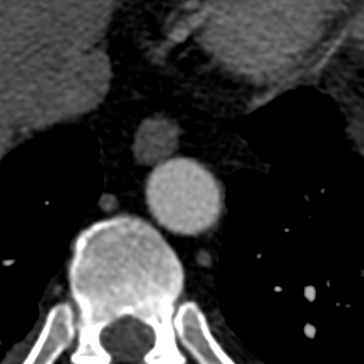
Transverse CT angiography image through the chest.
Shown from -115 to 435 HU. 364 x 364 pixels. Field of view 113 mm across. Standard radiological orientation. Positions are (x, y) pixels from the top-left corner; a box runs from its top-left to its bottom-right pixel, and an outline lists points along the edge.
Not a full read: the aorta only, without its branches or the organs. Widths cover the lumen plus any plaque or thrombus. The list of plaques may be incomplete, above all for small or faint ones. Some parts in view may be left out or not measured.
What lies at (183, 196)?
Lumen of the descending aorta.
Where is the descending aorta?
Outline (177, 160) (197, 165) (216, 189) (216, 213) (201, 228) (172, 228) (150, 204) (152, 176) (163, 165).
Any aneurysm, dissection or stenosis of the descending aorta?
Unremarkable.
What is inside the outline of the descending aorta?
Lumen: near 220 HU.
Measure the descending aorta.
23 x 20 mm.